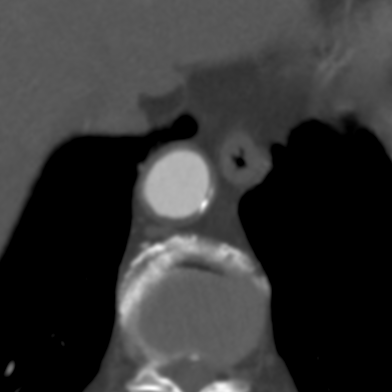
Transverse CT angiogram image through the aorta.
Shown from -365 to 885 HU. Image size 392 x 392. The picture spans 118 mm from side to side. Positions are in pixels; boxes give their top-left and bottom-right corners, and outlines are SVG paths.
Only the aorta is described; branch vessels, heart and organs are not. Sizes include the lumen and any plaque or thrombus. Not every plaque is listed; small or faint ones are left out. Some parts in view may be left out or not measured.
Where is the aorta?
x1=144 y1=148 x2=216 y2=218.
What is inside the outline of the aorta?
Contrast-filled lumen: near 500 HU. Wall calcification: (x=203, y=204), along the left posterior wall.
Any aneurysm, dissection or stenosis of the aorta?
Single lumen, without aneurysm or stenosis.
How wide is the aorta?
Measuring 22 by 21 mm.